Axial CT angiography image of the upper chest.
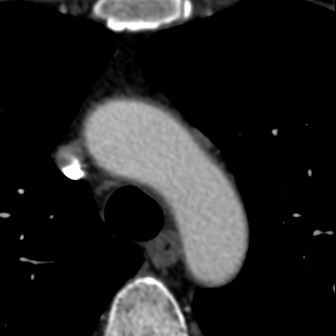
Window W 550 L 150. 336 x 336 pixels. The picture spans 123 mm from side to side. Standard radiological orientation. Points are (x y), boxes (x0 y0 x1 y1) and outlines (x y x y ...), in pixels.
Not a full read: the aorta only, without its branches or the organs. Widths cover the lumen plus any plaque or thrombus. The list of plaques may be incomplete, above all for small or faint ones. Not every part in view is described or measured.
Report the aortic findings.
Aortic arch outline (110 101 141 102 168 114 227 180 243 217 245 246 239 263 221 281 204 280 193 272 187 263 173 206 157 188 133 177 112 173 90 153 86 143 86 123 100 106): unremarkable, seen along its length, about 27 mm in width.